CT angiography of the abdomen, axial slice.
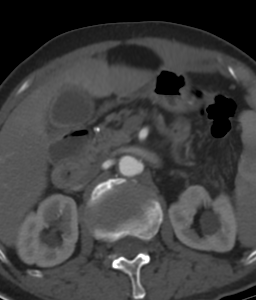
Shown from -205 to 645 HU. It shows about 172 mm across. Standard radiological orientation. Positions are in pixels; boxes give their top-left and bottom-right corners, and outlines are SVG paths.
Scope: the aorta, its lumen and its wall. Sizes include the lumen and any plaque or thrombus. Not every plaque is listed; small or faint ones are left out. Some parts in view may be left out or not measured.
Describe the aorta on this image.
Abdominal aorta outline M123 156H131L139 160L143 165V169L132 176L124 175L119 169V160Z: single lumen, without aneurysm or stenosis, 17 x 14 mm. Patent lumen: about 370 HU.